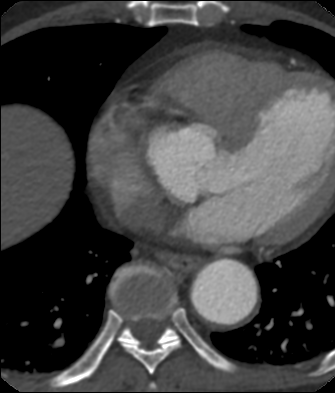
Axial CT angiogram image of the chest.
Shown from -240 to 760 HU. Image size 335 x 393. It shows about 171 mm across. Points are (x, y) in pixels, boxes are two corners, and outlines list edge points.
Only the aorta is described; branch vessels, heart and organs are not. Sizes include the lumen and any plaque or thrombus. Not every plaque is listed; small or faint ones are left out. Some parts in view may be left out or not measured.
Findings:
Descending thoracic aorta (191, 259)-(257, 326): dilated, diameter about 35 mm.
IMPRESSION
Dilatation of the descending thoracic aorta.